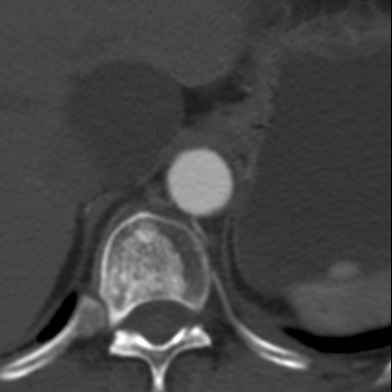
CT angiography of the aorta, axial slice.
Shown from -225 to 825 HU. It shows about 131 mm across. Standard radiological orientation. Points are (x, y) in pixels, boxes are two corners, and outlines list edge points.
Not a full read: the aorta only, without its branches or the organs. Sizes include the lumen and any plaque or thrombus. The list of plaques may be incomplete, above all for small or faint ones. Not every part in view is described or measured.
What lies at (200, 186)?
Contrast-filled lumen of the aorta.
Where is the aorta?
Outline (187, 149) (214, 151) (230, 169) (230, 198) (222, 208) (204, 216) (184, 212) (171, 199) (167, 187) (167, 171) (175, 157).
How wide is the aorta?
Diameter about 22 mm.
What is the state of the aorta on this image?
Single lumen, without aneurysm or stenosis.
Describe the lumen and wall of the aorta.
Contrast-filled lumen: near 450 HU.